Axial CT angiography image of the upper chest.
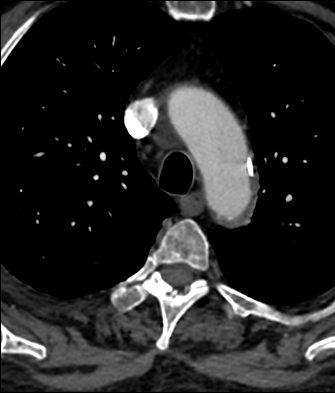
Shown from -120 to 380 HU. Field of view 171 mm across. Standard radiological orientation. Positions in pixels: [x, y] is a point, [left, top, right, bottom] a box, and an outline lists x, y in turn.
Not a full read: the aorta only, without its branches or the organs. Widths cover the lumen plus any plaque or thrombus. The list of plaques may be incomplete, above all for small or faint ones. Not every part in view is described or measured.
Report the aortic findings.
Aortic arch outline [182, 88, 203, 90, 219, 101, 240, 128, 244, 143, 251, 151, 256, 199, 251, 211, 236, 222, 220, 222, 212, 215, 206, 184, 197, 160, 172, 122, 169, 114, 169, 100, 176, 90]: no aneurysm, dissection or stenosis, cut lengthwise, about 27 mm wide. Non-calcified plaque or thrombus: [249, 206]. Wall calcification: [249, 164].